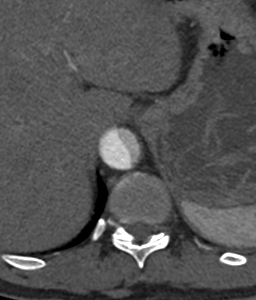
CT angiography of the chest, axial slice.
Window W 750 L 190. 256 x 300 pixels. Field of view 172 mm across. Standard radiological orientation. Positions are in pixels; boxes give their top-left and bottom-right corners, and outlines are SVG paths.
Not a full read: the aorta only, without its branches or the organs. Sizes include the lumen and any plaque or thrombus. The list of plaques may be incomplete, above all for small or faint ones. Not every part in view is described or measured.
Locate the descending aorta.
Outline M112 127L128 130L134 135L139 146V154L136 160L127 169L111 167L103 160L99 153V139L106 130Z.
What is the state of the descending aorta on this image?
Dissected, with a true and a false lumen.
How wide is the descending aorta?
Diameter about 28 mm.
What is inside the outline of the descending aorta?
True lumen: outline M120 128L126 129L132 133L139 146V154L132 163V156L124 143Z, on the left side. False lumen: outline M112 127L119 130L123 143L131 156V166L127 169L111 167L103 160L99 153V139L106 130Z, along the right wall, about 380 HU.